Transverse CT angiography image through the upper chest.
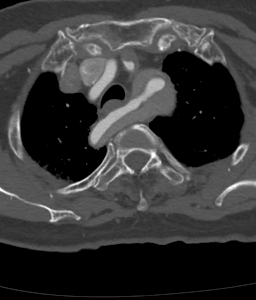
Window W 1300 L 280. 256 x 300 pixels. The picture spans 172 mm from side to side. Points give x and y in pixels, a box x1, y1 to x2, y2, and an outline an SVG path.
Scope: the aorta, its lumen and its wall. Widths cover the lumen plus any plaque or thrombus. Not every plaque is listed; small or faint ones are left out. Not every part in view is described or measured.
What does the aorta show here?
Aortic arch: x1=133 y1=69 x2=174 y2=114
- finding: dissection
- size: about 27 mm wide, cut at a slant
- true lumen: (x=154, y=84), on the anterior side, near 550 HU
- false lumen: (x=138, y=88), along the right anterior wall; (x=160, y=103), on the left posterior side